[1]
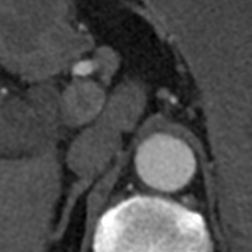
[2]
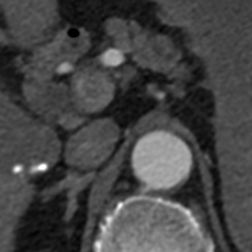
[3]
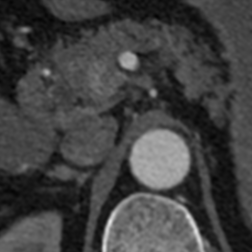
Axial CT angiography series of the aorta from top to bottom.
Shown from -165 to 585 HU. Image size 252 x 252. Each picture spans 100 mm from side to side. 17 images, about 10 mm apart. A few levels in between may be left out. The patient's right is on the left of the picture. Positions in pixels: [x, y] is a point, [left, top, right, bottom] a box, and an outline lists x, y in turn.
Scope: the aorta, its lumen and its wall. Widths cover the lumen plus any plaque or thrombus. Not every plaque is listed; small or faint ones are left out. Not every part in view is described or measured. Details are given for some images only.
Image 3. Aorta [131, 130, 187, 187]: single lumen, without aneurysm or stenosis, diameter about 23 mm.
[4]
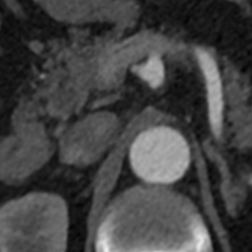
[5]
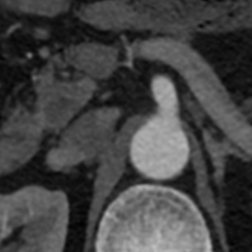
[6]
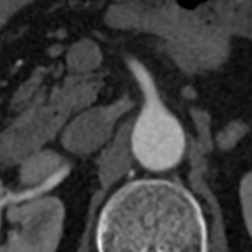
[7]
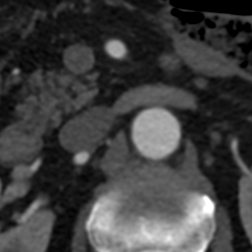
Image 4. Aorta [131, 129, 187, 182]: not aneurysmal, dissected or narrowed, about 22 mm across.
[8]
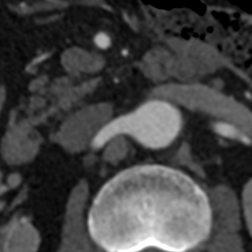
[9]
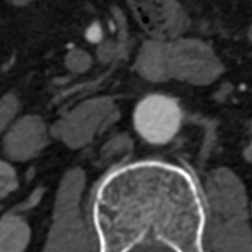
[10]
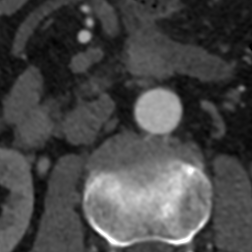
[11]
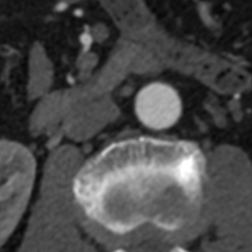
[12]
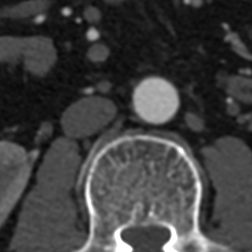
Image 8. Abdominal aorta [126, 102, 179, 146]: single lumen, without aneurysm or stenosis, measuring 21 by 18 mm.
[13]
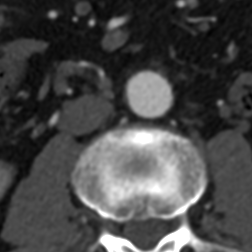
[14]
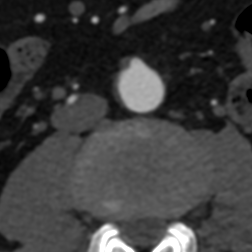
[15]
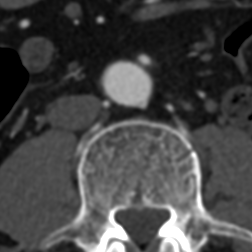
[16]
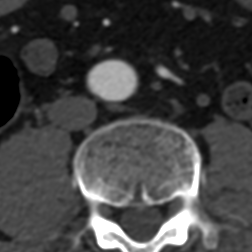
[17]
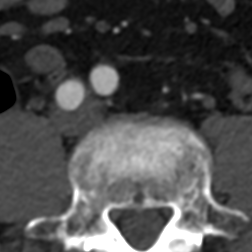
Image 15. Abdominal aorta [104, 63, 150, 104]: not aneurysmal, dissected or narrowed, measuring 20 by 16 mm.
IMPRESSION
No aneurysm, dissection or stenosis on these images.